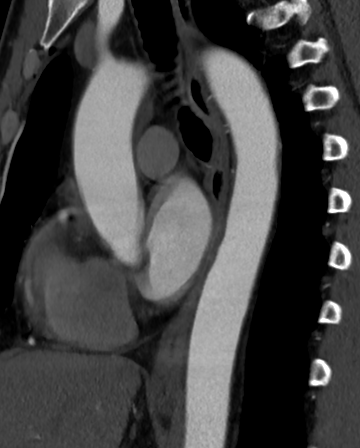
CT angiogram, oblique sagittal view along the aortic arch.
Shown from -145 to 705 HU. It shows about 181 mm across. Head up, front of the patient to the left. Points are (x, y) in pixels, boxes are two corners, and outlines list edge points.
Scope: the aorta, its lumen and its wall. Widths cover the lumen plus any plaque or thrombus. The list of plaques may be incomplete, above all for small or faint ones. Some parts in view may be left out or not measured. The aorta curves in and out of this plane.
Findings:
Ascending aorta (74, 61)-(146, 234): no aneurysm, dissection or stenosis, up to about 29 mm wide on this picture.
Aorta from the arch to the diaphragm outline (214, 49) (231, 53) (244, 62) (267, 97) (277, 140) (277, 184) (270, 224) (234, 351) (223, 447) (185, 447) (189, 344) (204, 283) (226, 233) (237, 163) (234, 138) (225, 126) (229, 125) (228, 120) (214, 96) (204, 67) (204, 55): single lumen, without aneurysm or stenosis, only partly in this plane.
Summary:
No aneurysm, dissection or stenosis here.